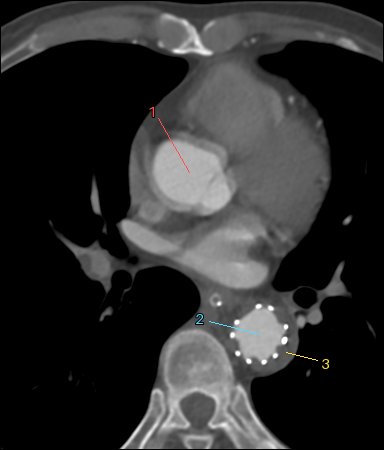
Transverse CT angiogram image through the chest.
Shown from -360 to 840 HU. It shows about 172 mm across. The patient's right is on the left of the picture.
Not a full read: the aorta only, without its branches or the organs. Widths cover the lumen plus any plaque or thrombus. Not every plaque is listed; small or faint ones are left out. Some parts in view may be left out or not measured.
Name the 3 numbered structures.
1. Patent lumen of the proximal ascending aorta.
2. True lumen of the descending aorta.
3. False lumen of the descending aorta.
Dissection of the descending aorta. The ascending aorta is spared here and on the rest of the scan: Stanford type B.